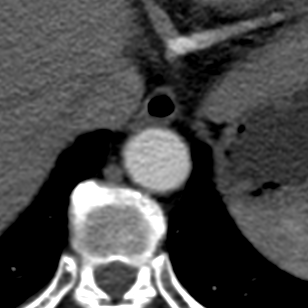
Axial CT angiogram image of the chest.
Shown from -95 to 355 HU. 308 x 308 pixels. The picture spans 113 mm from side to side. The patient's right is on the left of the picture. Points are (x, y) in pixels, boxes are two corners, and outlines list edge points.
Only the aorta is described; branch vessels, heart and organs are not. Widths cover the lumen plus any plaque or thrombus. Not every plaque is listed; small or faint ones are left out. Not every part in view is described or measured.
Aorta:
Descending aorta (126, 130)-(186, 188): unremarkable, measuring 23 by 21 mm.
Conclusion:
Normal aorta here.